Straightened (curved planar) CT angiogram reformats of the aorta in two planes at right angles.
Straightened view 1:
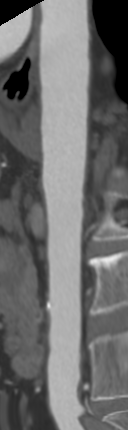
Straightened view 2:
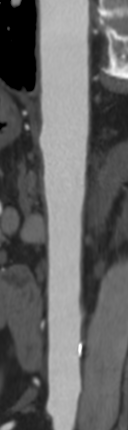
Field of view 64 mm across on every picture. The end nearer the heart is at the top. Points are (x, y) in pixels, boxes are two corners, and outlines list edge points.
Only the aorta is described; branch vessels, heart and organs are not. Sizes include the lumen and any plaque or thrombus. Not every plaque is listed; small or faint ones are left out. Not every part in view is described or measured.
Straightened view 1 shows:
Aorta from the descending thoracic part to the abdominal part outline (44, 0) (91, 0) (91, 11) (87, 13) (89, 76) (79, 268) (78, 400) (84, 412) (73, 429) (59, 429) (50, 409) (47, 381) (50, 352) (46, 306) (49, 291) (48, 223) (43, 183) (38, 179) (43, 159) (39, 3): not aneurysmal, dissected or narrowed, greatest width here about 26 mm. Calcified plaque: (49, 305).
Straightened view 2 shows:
Aorta from the descending thoracic part to the abdominal part outline (39, 0) (89, 0) (87, 91) (91, 112) (79, 258) (81, 390) (72, 429) (54, 429) (46, 410) (49, 392) (49, 236) (44, 178) (37, 171) (39, 156) (43, 154) (39, 144) (42, 123): not aneurysmal, dissected or narrowed, up to about 24 mm wide on this picture. Non-calcified wall material: (41, 170). Calcified plaque: (80, 347).
Conclusion:
No aneurysm, dissection or stenosis here. Atherosclerosis, with calcified and non-calcified wall material.